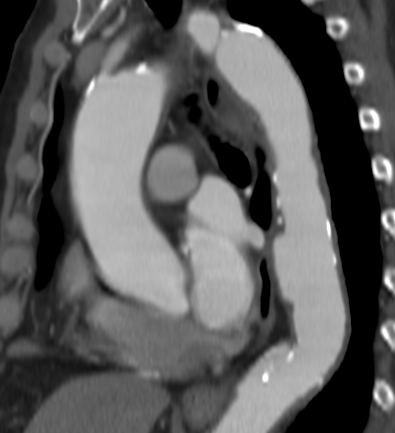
CT angiography, oblique sagittal view along the aortic arch.
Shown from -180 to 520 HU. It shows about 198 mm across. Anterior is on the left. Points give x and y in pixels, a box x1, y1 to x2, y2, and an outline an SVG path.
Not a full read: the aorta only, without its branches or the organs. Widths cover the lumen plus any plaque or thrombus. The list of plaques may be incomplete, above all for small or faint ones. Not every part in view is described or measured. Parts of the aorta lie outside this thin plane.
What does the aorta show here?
Ascending aorta x1=73 y1=67 x2=187 y2=314: slightly wide (borderline), with no dissection or stenosis, greatest width here about 38 mm. Wall calcification: (x=91, y=86); (x=141, y=69).
Aorta from the arch to the diaphragm outline M192 15L214 17L220 30L238 23L257 27L299 86L348 305L351 328L337 366L319 391L265 432H214L240 377L266 350L292 336L270 261L276 258L278 231L268 150L245 109L254 105L224 74L216 50L205 49L183 26Z: mildly dilated in the descending part, greatest width here about 32 mm. Non-calcified plaque or thrombus: outline M249 107L256 108L266 127L267 135L275 151V171H270L265 135L254 115L249 111Z; outline M278 285L283 295L293 302L295 336L290 330L292 327L286 315V305L277 295Z; outline M311 139L314 141L317 157L320 160L318 165L324 176L323 186L316 180L317 171L309 152Z. Wall calcification: (x=255, y=30); (x=265, y=377); (x=275, y=178); (x=290, y=355); (x=328, y=227); (x=334, y=260).